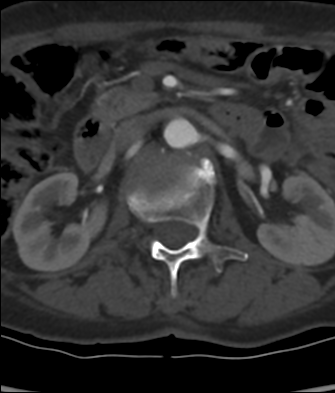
CT angiography of the abdomen, axial slice.
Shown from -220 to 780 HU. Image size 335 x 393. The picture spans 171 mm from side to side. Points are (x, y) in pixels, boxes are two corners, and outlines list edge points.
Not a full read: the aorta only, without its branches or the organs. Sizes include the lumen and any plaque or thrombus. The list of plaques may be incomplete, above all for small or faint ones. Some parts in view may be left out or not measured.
Findings:
Abdominal aorta (164, 119)-(198, 147): no aneurysm, dissection or stenosis, 18 x 15 mm.
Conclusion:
No aneurysm, dissection or stenosis here.